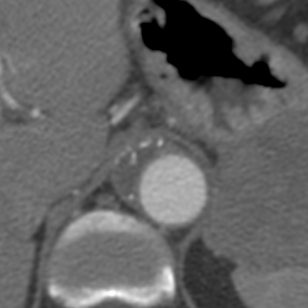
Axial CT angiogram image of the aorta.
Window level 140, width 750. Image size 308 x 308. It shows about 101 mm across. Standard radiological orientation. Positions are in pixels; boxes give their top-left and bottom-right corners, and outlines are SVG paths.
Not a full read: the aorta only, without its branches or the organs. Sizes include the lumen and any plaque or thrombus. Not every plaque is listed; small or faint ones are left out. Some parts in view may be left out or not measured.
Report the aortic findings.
Aorta: outline M141 136H158L203 173L205 203L190 220L163 224L120 195L114 181L116 162L124 148Z
- finding: dissection
- size: measuring 33 by 24 mm
- true lumen: outline M178 156L188 158L203 173L205 203L190 220L163 224L145 210L138 187L151 162Z, along the left posterior wall, about 270 HU
- non-calcified plaque or thrombus: outline M147 142L168 146L177 156L151 161L140 176L139 186L132 182L128 188L118 190L114 168L120 154L126 152L131 160L134 147Z, along the right anterior wall; (x=135, y=200), on the right posterior side